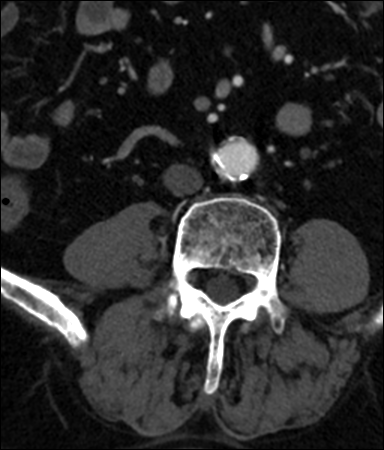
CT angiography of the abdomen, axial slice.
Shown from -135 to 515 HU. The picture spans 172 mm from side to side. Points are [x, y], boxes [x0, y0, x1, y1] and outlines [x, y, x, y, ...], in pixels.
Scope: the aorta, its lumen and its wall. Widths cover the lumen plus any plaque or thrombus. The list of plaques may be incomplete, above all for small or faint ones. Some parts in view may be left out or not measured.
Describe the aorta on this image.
Abdominal aorta outline [230, 135, 247, 137, 255, 150, 254, 168, 244, 180, 220, 177, 212, 167, 212, 153, 218, 147, 222, 147]: no aneurysm, dissection or stenosis, diameter about 20 mm. Contrast-filled lumen: outline [231, 140, 245, 141, 255, 150, 254, 168, 249, 173, 238, 172, 233, 176, 223, 172, 225, 165, 221, 161, 221, 153, 227, 141], near 320 HU. Calcified plaque: [216, 158], on the right side; [243, 177], on the left posterior side.